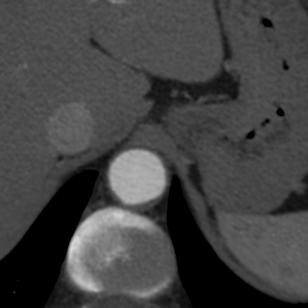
Axial CT angiography image of the aorta.
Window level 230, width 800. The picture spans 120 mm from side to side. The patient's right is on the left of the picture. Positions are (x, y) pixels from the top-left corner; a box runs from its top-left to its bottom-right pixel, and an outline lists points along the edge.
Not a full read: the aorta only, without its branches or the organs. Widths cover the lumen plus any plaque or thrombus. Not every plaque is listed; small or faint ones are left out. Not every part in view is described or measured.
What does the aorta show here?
Aorta outline (132, 149) (151, 152) (160, 159) (165, 171) (165, 184) (158, 196) (142, 203) (127, 204) (111, 189) (110, 166) (120, 154): single lumen, without aneurysm or stenosis, diameter about 22 mm. Contrast-filled lumen: about 360 HU.